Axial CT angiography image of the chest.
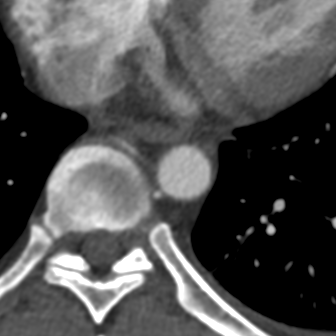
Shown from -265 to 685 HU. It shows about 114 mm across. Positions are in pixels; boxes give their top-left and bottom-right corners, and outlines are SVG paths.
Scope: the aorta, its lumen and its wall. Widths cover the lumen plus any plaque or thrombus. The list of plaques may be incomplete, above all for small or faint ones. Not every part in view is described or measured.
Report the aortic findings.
Descending thoracic aorta x1=160 y1=147 x2=208 y2=197: no aneurysm, dissection or stenosis, 18 x 17 mm.